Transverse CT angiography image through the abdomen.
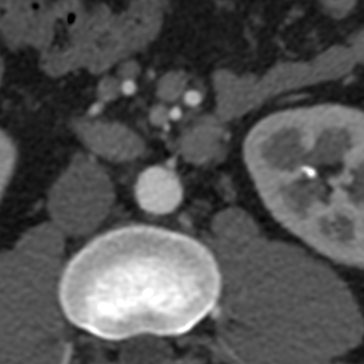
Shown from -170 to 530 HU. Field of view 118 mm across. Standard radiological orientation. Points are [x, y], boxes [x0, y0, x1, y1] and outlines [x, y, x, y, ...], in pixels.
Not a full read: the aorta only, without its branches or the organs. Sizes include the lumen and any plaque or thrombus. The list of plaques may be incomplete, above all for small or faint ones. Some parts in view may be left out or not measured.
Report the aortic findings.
Abdominal aorta outline [149, 169, 166, 171, 180, 187, 180, 199, 168, 211, 151, 211, 140, 204, 138, 182]: normal, about 14 mm across. Patent lumen: about 320 HU.